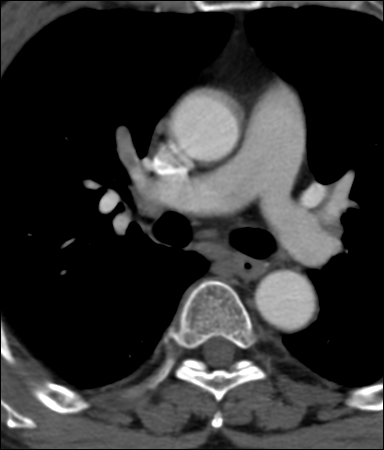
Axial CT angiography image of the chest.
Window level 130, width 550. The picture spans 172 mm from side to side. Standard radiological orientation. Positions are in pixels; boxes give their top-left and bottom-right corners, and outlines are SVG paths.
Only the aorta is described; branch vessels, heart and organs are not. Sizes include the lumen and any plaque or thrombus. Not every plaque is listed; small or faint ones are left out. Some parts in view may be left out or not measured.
Aorta:
Ascending aorta x1=174 y1=96 x2=236 y2=159: no aneurysm, dissection or stenosis, diameter about 28 mm. Contrast-filled lumen: near 240 HU.
Descending aorta x1=257 y1=272 x2=318 y2=332: no aneurysm, dissection or stenosis, diameter about 27 mm. Non-calcified plaque or thrombus: outline M311 288L315 289L318 297L317 314L307 327L291 332L293 327L303 324L314 309Z, on the left posterior side.
Summary:
No aneurysm, dissection or stenosis here. Atherosclerosis, with non-calcified plaque or thrombus.